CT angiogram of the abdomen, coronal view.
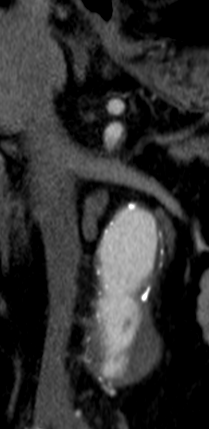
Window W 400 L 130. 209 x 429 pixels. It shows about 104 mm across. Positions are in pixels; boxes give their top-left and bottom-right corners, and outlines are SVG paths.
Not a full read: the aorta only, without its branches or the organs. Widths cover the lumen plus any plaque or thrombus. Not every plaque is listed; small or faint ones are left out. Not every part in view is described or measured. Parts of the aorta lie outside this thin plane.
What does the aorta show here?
Abdominal aorta outline M128 202L149 207L158 218L163 266L147 282L144 309L161 351L147 378L105 386L88 369L85 360L92 358L83 356L90 349L84 330L92 328L87 325L98 302L92 255L100 246L97 238L118 216L114 210Z: aneurysm, cut off-center by this plane. Contrast-filled lumen: outline M127 207L151 215L156 227L154 260L132 295L140 316L124 350L127 360L120 374L105 376L106 347L98 301L102 287L109 285L100 276L98 250L101 240L110 236L113 220Z, about 200 HU. Non-calcified plaque or thrombus: outline M94 316L101 323L99 328L103 341L100 343L105 347L101 368L103 376L99 378L96 370L90 369L87 362L92 358L87 355L90 347L85 343L92 338L84 336L86 331L92 328L89 323L90 318Z; outline M148 275L151 280L139 299L148 311V323L157 332L158 359L145 379L114 386L106 378L120 377L128 360L125 350L130 346L141 316L133 295Z; (x=157, y=262). Calcified plaque: (x=131, y=206); (x=144, y=296).